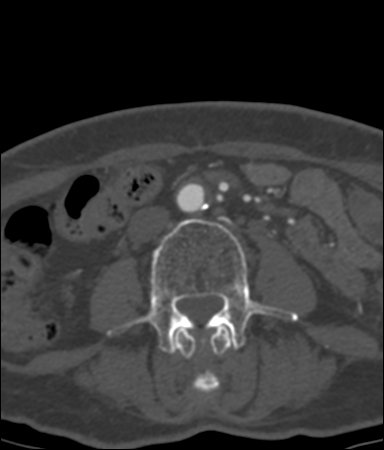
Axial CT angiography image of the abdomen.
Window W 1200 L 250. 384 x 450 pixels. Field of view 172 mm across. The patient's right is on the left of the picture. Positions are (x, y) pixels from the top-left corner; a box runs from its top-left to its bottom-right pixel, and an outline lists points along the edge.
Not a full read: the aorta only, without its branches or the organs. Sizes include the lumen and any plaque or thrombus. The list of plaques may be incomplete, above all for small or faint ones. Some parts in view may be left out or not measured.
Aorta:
Abdominal aorta outline (188, 183) (202, 185) (209, 192) (209, 206) (206, 209) (183, 210) (179, 206) (177, 194): single lumen, without aneurysm or stenosis, 16 x 12 mm. Wall calcification: (205, 206), along the left posterior wall.
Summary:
No aneurysm, dissection or stenosis here. Atherosclerosis, with aortic wall calcification.